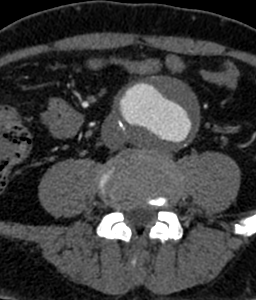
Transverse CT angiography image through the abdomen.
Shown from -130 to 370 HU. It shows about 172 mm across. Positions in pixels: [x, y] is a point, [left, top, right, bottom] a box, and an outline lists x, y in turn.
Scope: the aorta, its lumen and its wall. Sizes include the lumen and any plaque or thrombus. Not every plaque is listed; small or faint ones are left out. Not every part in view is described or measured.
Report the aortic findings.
[{"segment": "abdominal aorta", "location": "[114, 75, 206, 147]", "finding": "aneurysmal", "size": "59 x 49 mm", "patent lumen": "outline [137, 84, 152, 86, 163, 98, 178, 105, 185, 111, 186, 117, 190, 122, 190, 127, 185, 137, 178, 141, 162, 138, 146, 126, 130, 123, 126, 120, 122, 113, 120, 102, 126, 95, 126, 92], near 230 HU", "non-calcified wall material": "[175, 92], around most of the circumference, about 40 HU"}]